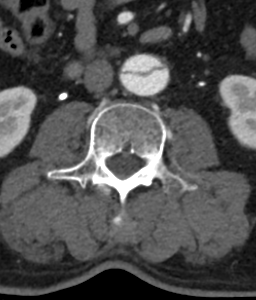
Axial CT angiography image of the abdomen.
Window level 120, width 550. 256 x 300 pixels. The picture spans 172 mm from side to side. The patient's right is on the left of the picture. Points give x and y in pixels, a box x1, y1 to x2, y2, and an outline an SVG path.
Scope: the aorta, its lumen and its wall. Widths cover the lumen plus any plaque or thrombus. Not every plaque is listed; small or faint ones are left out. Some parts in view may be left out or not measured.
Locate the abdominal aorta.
Outline M137 55H145L156 59L167 71L164 85L152 94H138L128 89L122 81L121 74L125 63Z.
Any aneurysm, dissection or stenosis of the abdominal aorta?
Dissected, with a true and a false lumen.
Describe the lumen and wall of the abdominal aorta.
True lumen: outline M137 55L149 56L156 59L160 64L158 66L154 65L146 71H124L122 69L125 63Z, on the anterior side. False lumen: outline M164 69L167 71L166 81L160 89L152 94H138L128 89L121 78V74L128 73L137 74L144 78L153 71H161Z, on the posterior side, about 290 HU.
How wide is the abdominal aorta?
31 x 27 mm.